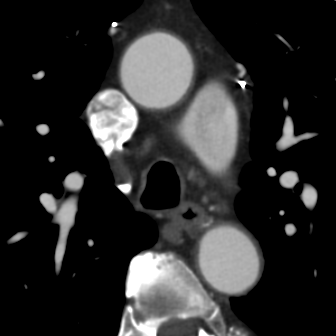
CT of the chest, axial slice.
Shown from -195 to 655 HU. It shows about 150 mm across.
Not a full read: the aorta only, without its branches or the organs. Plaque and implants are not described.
The image passes through the ascending aorta and descending aorta.
Contrast-enhanced, arterial phase. The aortic blood measures about 390 HU.